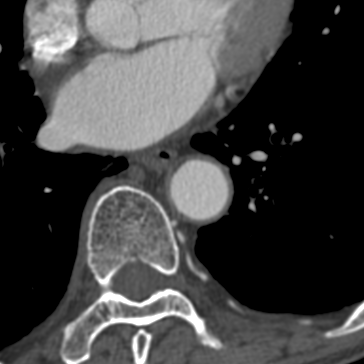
Axial CT angiography image of the chest.
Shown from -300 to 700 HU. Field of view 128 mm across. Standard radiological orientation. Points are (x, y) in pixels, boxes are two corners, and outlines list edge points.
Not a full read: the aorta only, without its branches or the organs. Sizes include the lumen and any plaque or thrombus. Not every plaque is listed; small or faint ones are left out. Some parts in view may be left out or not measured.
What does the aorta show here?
Descending thoracic aorta (166, 156)-(231, 222): not aneurysmal, dissected or narrowed, 24 x 23 mm. Patent lumen: outline (189, 160) (204, 160) (218, 166) (226, 180) (226, 202) (218, 214) (210, 218) (197, 220) (179, 212) (170, 195) (173, 174).